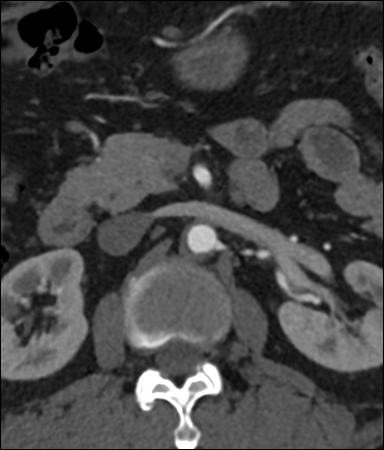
Axial CT angiogram image of the abdomen.
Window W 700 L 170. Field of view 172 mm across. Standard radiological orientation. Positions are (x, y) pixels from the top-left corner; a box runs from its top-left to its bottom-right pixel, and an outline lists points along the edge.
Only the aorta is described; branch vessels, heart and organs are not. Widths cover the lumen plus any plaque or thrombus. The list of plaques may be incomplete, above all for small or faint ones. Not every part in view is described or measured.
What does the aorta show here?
Abdominal aorta outline (193, 224) (206, 225) (215, 234) (216, 247) (200, 260) (189, 258) (180, 246) (182, 232): not aneurysmal, dissected or narrowed, measuring 17 by 16 mm. Contrast-filled lumen: outline (198, 225) (206, 225) (213, 231) (216, 246) (207, 251) (194, 251) (191, 248) (188, 235) (191, 229). Non-calcified wall material: outline (186, 228) (189, 228) (186, 236) (189, 247) (195, 253) (208, 252) (205, 258) (194, 260) (182, 251) (180, 237), along the right posterior wall.